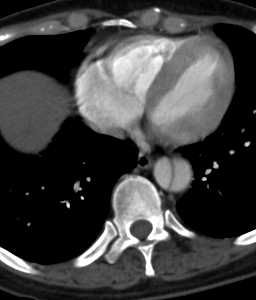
Transverse CT angiography image through the aorta.
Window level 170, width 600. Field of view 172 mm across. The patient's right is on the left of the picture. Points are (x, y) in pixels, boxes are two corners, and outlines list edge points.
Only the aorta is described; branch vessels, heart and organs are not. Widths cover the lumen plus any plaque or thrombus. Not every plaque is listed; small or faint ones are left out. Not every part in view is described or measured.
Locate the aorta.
Outline (176, 158) (181, 158) (188, 166) (189, 179) (182, 188) (165, 188) (156, 179) (155, 165) (162, 159) (172, 161).
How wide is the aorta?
25 x 21 mm.
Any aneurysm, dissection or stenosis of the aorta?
Dissected, with a true and a false lumen.
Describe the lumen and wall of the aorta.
True lumen: outline (162, 159) (168, 161) (171, 172) (170, 181) (166, 188) (157, 181) (155, 176) (155, 165), along the right wall. False lumen: (181, 175), on the left side, near 230 HU.